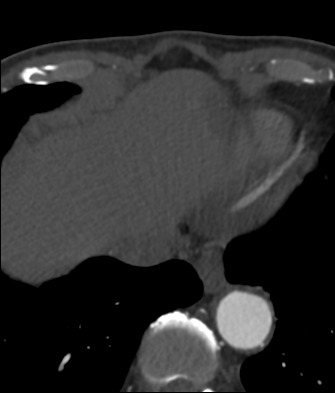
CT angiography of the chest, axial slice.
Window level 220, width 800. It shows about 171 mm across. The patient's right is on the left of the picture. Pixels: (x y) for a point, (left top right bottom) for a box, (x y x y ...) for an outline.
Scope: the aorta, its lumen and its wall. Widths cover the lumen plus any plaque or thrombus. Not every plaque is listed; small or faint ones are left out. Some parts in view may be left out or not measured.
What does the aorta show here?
Descending thoracic aorta (216 292 270 347): single lumen, without aneurysm or stenosis, measuring 30 by 28 mm.